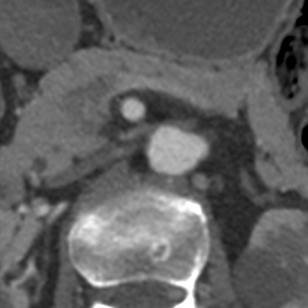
CT angiogram of the abdomen, axial slice.
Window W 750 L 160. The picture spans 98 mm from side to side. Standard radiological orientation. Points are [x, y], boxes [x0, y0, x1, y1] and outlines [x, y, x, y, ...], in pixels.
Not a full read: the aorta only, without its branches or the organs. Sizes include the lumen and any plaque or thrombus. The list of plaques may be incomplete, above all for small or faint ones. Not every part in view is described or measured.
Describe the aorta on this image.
Abdominal aorta: [152, 130, 195, 171]
- finding: single lumen, without aneurysm or stenosis
- size: diameter about 14 mm